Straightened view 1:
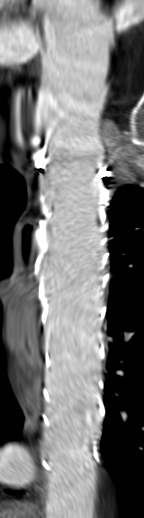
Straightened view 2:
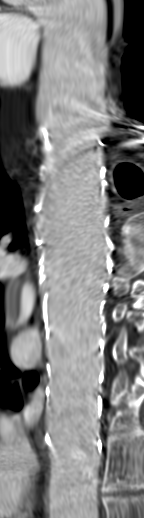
Straightened (curved planar) CT angiogram reformats of the aorta in two planes at right angles.
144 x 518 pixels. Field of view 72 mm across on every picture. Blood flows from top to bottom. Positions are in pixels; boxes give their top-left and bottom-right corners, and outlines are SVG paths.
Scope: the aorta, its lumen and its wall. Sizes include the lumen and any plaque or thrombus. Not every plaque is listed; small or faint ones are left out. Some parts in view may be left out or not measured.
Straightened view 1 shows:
Aorta from the ascending part to the descending thoracic part x1=35 y1=0 x2=110 y2=517: single lumen, without aneurysm or stenosis, up to about 34 mm wide on this picture. A stent is in place; its struts show as bright spots around the lumen.
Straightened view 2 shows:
Aorta from the ascending part to the descending thoracic part x1=28 y1=0 x2=112 y2=517: not aneurysmal, dissected or narrowed, greatest width here about 34 mm. A stent is in place; its struts show as bright spots around the lumen.
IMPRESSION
No aneurysm, dissection or stenosis here.